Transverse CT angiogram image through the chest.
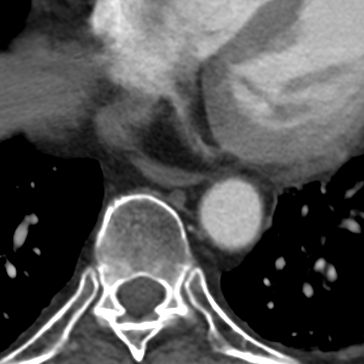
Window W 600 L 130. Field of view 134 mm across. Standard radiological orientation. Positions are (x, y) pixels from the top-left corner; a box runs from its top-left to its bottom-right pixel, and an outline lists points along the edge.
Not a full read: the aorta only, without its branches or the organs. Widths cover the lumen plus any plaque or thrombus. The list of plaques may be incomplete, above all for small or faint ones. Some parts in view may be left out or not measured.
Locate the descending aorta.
(203, 182)-(258, 245).
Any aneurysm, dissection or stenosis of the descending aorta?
No aneurysm, dissection or stenosis.
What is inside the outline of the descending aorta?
Lumen: about 260 HU.
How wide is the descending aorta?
24 x 20 mm.